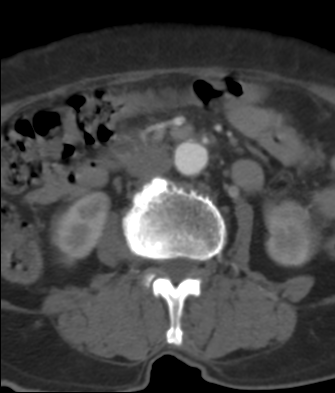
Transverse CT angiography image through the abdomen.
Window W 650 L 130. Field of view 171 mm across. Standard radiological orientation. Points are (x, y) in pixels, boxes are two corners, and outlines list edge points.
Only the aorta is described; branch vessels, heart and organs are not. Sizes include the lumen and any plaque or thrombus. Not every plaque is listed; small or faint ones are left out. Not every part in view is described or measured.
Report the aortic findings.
[{"segment": "abdominal aorta", "location": "outline (183, 143) (198, 144) (206, 151) (205, 164) (197, 172) (182, 172) (176, 164) (176, 150)", "finding": "no aneurysm, dissection or stenosis", "size": "16 x 16 mm", "contrast-filled lumen": "about 270 HU"}]